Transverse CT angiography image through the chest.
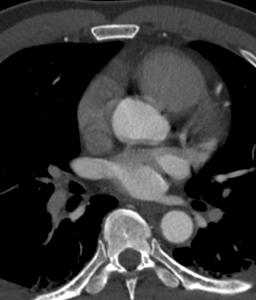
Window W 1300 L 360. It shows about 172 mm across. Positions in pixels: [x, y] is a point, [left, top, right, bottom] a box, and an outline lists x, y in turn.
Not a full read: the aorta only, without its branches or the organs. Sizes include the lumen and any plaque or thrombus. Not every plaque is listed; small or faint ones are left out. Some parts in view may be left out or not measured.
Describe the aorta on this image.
Proximal ascending aorta: [111, 98, 169, 144]
- finding: single lumen, without aneurysm or stenosis
- size: about 32 mm wide, cut at a slant
Descending aorta: [160, 210, 192, 242]
- finding: normal
- size: diameter about 22 mm
- lumen: near 580 HU